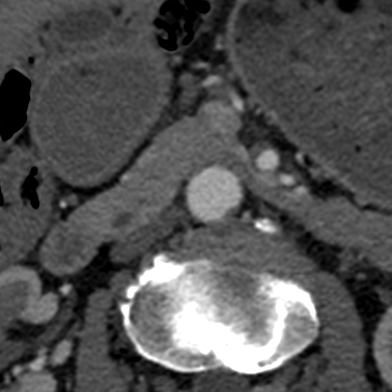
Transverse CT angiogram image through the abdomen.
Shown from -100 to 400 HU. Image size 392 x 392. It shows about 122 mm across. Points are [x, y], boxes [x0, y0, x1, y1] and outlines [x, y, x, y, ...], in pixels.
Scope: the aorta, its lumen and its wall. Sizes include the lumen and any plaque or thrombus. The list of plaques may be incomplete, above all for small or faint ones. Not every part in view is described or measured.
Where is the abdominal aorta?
[187, 167, 240, 220].
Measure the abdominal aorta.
Measuring 18 by 15 mm.
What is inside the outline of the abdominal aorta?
Patent lumen: near 210 HU.
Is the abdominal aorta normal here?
Not aneurysmal, dissected or narrowed.